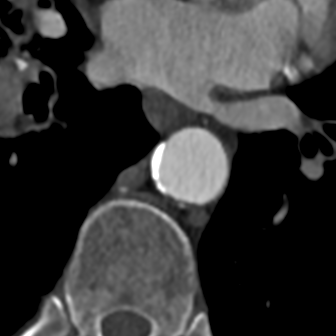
CT angiogram of the chest, axial slice.
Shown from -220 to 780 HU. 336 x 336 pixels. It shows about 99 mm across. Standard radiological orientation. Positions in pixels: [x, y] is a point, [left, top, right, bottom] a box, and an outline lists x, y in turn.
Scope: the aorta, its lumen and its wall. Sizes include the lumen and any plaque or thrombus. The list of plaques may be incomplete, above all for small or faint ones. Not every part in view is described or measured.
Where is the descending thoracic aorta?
Outline [188, 126, 206, 128, 227, 156, 225, 186, 205, 204, 177, 202, 149, 176, 147, 156, 154, 144].
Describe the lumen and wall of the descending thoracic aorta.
Contrast-filled lumen: about 460 HU. Calcified plaque: [156, 160], on the right side.
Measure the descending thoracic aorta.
Measuring 24 by 23 mm.
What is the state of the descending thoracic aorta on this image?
Single lumen, without aneurysm or stenosis.